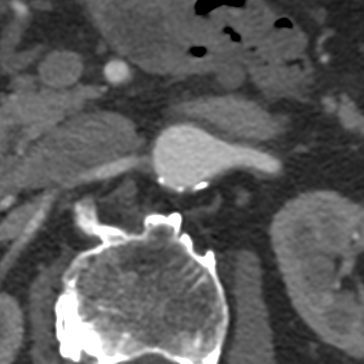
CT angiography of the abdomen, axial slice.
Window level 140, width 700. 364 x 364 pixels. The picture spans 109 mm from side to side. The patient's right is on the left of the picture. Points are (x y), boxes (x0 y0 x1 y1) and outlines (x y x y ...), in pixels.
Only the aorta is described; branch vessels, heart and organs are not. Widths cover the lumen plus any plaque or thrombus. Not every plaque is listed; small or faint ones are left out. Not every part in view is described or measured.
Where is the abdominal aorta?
(145 124 254 195).
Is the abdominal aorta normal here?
No dissection or stenosis seen; the true width is hard to judge on this cut.
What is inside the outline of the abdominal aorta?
Contrast-filled lumen: near 270 HU. Calcified plaque: (202 185), along the posterior wall.
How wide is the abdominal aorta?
Short axis about 20 mm (oblique cut).